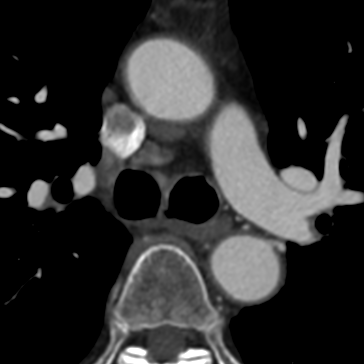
Axial CT angiography image of the chest.
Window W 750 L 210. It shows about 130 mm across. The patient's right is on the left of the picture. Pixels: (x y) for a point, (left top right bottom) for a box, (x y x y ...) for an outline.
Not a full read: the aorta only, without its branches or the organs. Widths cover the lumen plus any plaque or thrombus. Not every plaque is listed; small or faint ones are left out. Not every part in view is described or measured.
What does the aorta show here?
Ascending aorta outline (155 40 168 40 184 46 205 67 210 78 210 101 200 113 182 118 157 116 136 97 128 78 128 66 138 48): not aneurysmal, dissected or narrowed, 32 x 26 mm.
Descending aorta outline (232 238 258 239 270 247 276 260 276 279 264 295 250 300 229 299 211 277 211 264 217 249): no aneurysm, dissection or stenosis, measuring 24 by 22 mm.